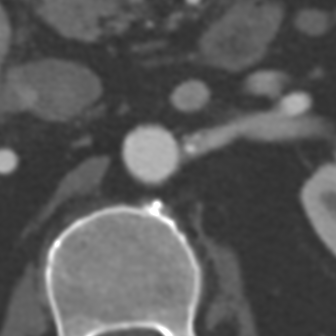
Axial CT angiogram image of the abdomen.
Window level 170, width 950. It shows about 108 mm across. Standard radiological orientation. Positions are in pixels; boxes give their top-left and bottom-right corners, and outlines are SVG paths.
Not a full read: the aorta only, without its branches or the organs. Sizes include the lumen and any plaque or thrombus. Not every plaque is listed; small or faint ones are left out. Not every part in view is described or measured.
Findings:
Abdominal aorta x1=125 y1=125 x2=177 y2=180: not aneurysmal, dissected or narrowed, measuring 18 by 17 mm.
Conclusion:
No aneurysm, dissection or stenosis here.